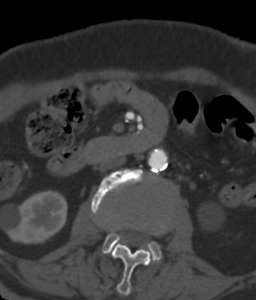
Axial CT angiography image of the abdomen.
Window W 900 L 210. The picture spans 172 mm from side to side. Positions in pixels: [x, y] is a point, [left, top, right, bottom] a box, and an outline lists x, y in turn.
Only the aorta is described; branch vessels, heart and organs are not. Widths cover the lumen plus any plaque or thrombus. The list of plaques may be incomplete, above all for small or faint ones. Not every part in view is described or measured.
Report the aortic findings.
Abdominal aorta [146, 148, 168, 172]: not aneurysmal, dissected or narrowed, diameter about 16 mm. Patent lumen: outline [159, 149, 164, 152, 167, 159, 163, 160, 162, 165, 158, 169, 155, 165, 150, 166, 148, 159, 152, 151, 157, 153], about 430 HU. Wall calcification: [156, 151], along the anterior wall; [165, 166], on the left posterior side.